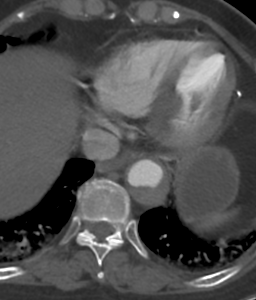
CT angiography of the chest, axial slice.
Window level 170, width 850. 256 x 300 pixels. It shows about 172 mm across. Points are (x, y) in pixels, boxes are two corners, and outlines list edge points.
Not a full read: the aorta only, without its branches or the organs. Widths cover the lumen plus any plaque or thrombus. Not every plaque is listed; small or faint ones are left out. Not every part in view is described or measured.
FINDINGS
Descending thoracic aorta outline (143, 159) (151, 160) (159, 165) (167, 176) (167, 188) (165, 192) (154, 201) (142, 201) (138, 199) (129, 188) (129, 169) (136, 162): dissection, with two lumens, about 28 mm across. True lumen: outline (143, 159) (153, 161) (161, 169) (161, 177) (153, 186) (148, 184) (134, 185) (128, 181) (129, 169) (136, 162), along the anterior wall, about 330 HU. False lumen: (147, 193), on the posterior side, about 80 HU.
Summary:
Dissection of the descending thoracic aorta.